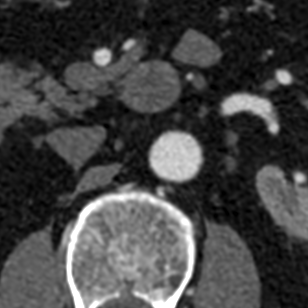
Axial CT angiography image of the abdomen.
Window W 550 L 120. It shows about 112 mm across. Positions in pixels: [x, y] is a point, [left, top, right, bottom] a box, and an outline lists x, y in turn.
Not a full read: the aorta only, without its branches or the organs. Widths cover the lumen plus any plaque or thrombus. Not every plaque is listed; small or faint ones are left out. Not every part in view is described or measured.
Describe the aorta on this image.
[{"segment": "abdominal aorta", "location": "[151, 133, 200, 178]", "finding": "not aneurysmal, dissected or narrowed", "size": "about 18 mm across", "contrast-filled lumen": "near 280 HU"}]